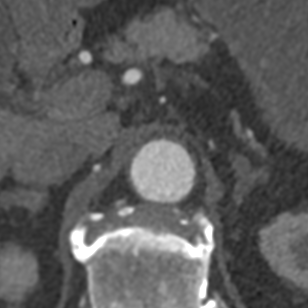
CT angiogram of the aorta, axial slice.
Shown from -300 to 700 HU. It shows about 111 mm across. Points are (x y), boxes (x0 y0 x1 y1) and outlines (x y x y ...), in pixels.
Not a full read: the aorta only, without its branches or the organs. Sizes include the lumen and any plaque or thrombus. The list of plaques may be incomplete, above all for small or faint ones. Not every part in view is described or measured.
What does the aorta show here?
Aorta outline (151 141 180 144 194 163 191 189 177 201 145 199 130 179 132 159): not aneurysmal, dissected or narrowed, about 23 mm across.